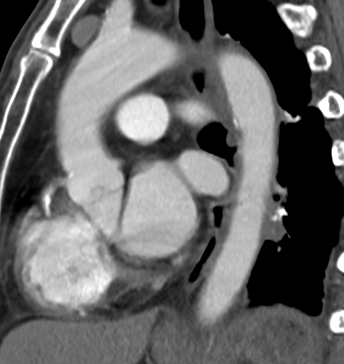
Oblique sagittal (candy-cane) CT angiogram reformat of the thoracic aorta.
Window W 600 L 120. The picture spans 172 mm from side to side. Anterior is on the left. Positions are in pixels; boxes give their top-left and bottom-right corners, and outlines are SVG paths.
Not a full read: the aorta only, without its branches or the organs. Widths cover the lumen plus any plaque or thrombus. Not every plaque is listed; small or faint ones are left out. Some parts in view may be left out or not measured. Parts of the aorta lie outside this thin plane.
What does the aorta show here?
Aorta from the ascending part to the arch outline M107 18L122 20L137 33L156 35L169 43L175 51L173 59L172 53L171 60L167 64L112 99L103 108V112L98 114L95 120L96 137L101 152H63V121L60 114L62 93L81 58L98 38Z: single lumen, without aneurysm or stenosis, up to about 30 mm wide on this picture.
Descending aorta outline M224 55L248 60L264 80L272 113V152L250 263L226 307L209 319L203 310L204 294L230 236L245 169V133L236 129L234 124V110L220 66Z: no aneurysm, dissection or stenosis, greatest width here about 19 mm.